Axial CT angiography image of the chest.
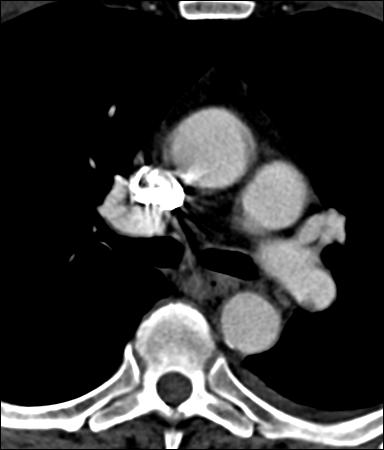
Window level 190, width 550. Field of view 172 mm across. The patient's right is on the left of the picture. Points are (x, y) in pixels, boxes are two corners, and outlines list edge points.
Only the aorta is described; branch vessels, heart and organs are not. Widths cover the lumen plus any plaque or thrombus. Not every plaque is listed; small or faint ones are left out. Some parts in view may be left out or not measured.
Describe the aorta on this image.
Ascending aorta: outline (210, 108) (226, 110) (231, 114) (248, 131) (252, 139) (252, 148) (246, 157) (245, 170) (232, 183) (223, 186) (191, 185) (177, 174) (176, 160) (171, 153) (173, 133) (190, 116)
- finding: borderline in width, below aneurysm size; no dissection or stenosis
- size: measuring 36 by 35 mm
Descending thoracic aorta: outline (237, 294) (259, 296) (278, 315) (281, 330) (266, 348) (241, 351) (232, 348) (225, 341) (224, 332) (218, 322) (218, 313)
- finding: no aneurysm, dissection or stenosis
- size: measuring 28 by 26 mm